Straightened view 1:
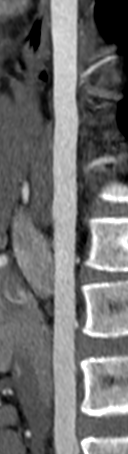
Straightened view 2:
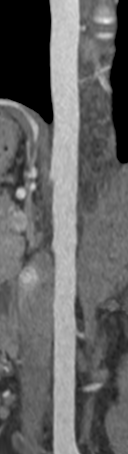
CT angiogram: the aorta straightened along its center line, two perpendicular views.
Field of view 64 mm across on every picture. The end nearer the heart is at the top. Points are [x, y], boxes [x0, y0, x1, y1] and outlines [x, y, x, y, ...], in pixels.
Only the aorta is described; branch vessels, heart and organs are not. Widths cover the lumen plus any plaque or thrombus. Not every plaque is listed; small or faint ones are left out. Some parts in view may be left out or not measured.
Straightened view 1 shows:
Aorta from the descending thoracic part to the abdominal part outline [52, 0, 76, 2, 72, 251, 74, 436, 71, 453, 57, 453, 55, 438, 57, 295, 53, 153, 56, 108]: no aneurysm, dissection or stenosis, up to about 12 mm wide on this picture.
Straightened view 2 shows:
Aorta from the descending thoracic part to the abdominal part outline [52, 0, 78, 0, 75, 27, 77, 88, 73, 121, 73, 142, 77, 147, 75, 243, 72, 255, 75, 331, 72, 438, 77, 453, 55, 453, 54, 448, 57, 254, 53, 244, 54, 183, 51, 176, 55, 135, 51, 86]: not aneurysmal, dissected or narrowed, up to about 12 mm wide on this picture.
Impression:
No aneurysm, dissection or stenosis here.